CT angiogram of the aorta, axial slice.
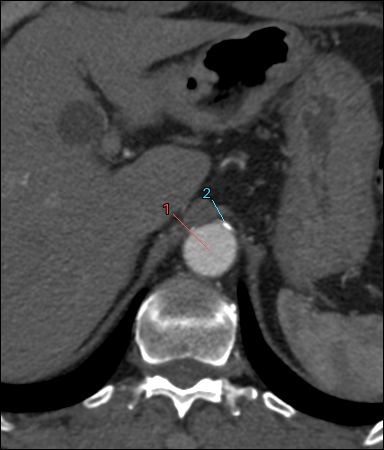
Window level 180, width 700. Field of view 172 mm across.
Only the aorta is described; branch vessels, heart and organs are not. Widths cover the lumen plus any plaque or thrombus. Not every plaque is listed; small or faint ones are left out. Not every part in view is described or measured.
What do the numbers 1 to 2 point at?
1. Lumen of the aorta.
2. Wall calcification in the aorta.
No aneurysm, dissection or stenosis here. Aortic wall calcification.